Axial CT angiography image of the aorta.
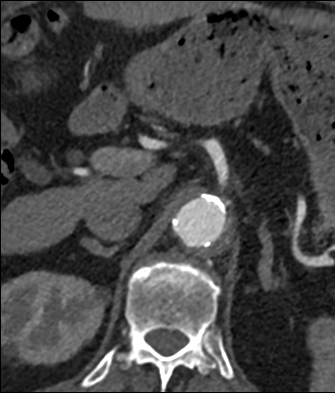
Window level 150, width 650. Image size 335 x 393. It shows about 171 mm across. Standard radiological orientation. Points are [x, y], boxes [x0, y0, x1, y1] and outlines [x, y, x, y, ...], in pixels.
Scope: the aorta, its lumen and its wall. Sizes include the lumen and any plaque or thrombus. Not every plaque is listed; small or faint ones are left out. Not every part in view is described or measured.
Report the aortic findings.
[{"segment": "aorta", "location": "[170, 191, 233, 256]", "finding": "mildly dilated", "size": "about 32 mm across", "contrast-filled lumen": "[199, 221], near 300 HU", "non-calcified wall material": "outline [194, 193, 197, 194, 197, 197, 177, 211, 178, 203, 184, 197], on the right anterior side; outline [226, 205, 230, 208, 233, 216, 233, 235, 230, 243, 221, 252, 212, 256, 199, 256, 190, 252, 186, 248, 187, 246, 199, 248, 210, 245, 219, 236, 225, 222], along the left posterior wall", "wall calcification": "[175, 222], along the right wall; [207, 244], along the posterior wall; [209, 198], on the anterior side"}]